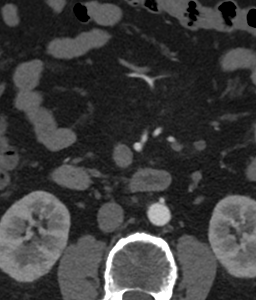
Axial CT angiogram image of the abdomen.
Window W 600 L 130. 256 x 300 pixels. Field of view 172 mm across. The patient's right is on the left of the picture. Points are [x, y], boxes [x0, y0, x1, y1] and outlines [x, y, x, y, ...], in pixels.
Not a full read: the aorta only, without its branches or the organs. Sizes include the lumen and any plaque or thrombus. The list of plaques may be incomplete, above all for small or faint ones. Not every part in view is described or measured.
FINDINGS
Abdominal aorta outline [153, 205, 161, 205, 167, 210, 168, 218, 165, 222, 156, 223, 151, 220, 149, 211]: unremarkable, about 13 mm across.
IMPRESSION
Normal aorta here.